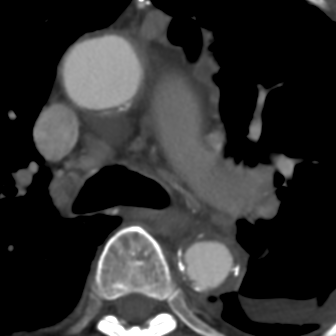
Axial CT angiogram image of the chest.
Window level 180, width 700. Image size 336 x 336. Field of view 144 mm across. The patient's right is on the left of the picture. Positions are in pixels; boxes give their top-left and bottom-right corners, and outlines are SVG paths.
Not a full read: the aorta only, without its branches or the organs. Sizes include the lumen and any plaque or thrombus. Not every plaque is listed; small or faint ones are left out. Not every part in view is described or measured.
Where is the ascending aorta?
x1=65 y1=31 x2=138 y2=108.
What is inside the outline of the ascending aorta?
Patent lumen: about 280 HU.
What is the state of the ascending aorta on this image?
Not aneurysmal, dissected or narrowed.
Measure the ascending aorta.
About 32 mm across.
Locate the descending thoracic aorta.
x1=176 y1=236 x2=240 y2=291.
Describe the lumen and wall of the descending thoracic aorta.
Patent lumen: outline M200 242L224 245L233 261L229 272L217 285L204 289L200 286V280L191 279L192 273L187 271L185 260L187 250Z, 55% of the cross-section, about 280 HU. Wall thickening: (x=227, y=281), on the left posterior side; (x=232, y=250), on the left anterior side. Calcified plaque: (x=181, y=267), on the right side; (x=236, y=270), along the left wall.
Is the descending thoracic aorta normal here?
Non-enhancing thickening of the wall.
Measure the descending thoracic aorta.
28 x 24 mm.